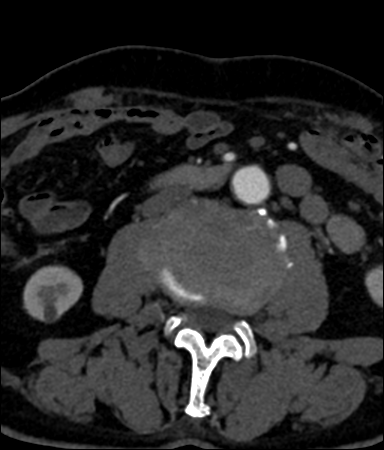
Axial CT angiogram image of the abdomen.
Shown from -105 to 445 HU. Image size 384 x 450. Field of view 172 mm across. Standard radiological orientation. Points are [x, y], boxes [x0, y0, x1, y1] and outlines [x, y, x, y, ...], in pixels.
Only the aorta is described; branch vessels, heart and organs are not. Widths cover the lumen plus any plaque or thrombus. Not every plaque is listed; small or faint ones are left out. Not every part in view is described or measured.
Findings:
Abdominal aorta [230, 167, 269, 203]: not aneurysmal, dissected or narrowed, diameter about 17 mm.
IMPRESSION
No aneurysm, dissection or stenosis here.